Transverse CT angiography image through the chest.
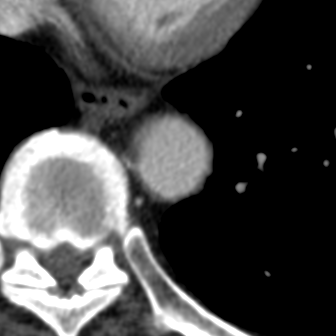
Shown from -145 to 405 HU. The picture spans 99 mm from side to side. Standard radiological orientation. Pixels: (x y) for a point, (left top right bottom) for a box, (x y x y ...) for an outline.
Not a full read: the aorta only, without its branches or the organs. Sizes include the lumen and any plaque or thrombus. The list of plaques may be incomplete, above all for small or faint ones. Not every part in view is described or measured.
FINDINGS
Descending aorta outline (162 113 185 115 197 127 204 145 202 173 190 189 174 196 156 192 134 170 130 155 132 134 149 117): single lumen, without aneurysm or stenosis, 25 x 22 mm. Lumen: outline (165 120 179 120 204 145 202 173 190 189 174 196 156 192 139 171 146 138). Non-calcified wall material: outline (162 113 179 113 189 121 186 124 179 119 164 119 155 126 142 144 140 162 134 166 130 155 132 134 149 117), on the right anterior side.
Conclusion:
No aneurysm, dissection or stenosis here. Atherosclerosis, with non-calcified plaque or thrombus.